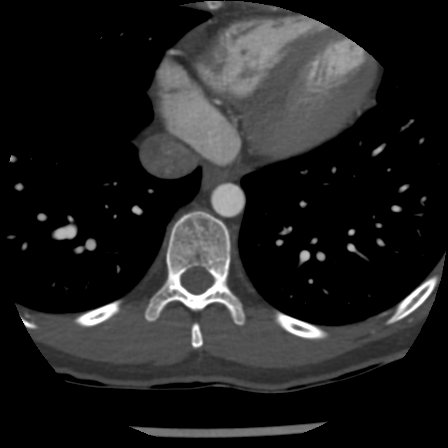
Axial CT image of the aorta.
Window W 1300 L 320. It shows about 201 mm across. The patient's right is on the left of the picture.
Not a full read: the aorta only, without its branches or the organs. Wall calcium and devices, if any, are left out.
Contrast-enhanced, arterial phase. The aortic blood measures about 560 HU.